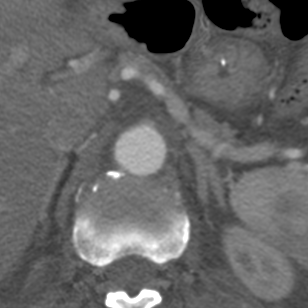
Axial CT angiogram image of the aorta.
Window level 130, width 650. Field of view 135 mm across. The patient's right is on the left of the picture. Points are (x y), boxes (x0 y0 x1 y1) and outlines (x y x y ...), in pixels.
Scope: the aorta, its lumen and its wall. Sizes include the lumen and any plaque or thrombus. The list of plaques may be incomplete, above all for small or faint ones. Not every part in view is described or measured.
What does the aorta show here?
Aorta (116 125 164 175): single lumen, without aneurysm or stenosis, measuring 22 by 21 mm. Lumen: about 250 HU.